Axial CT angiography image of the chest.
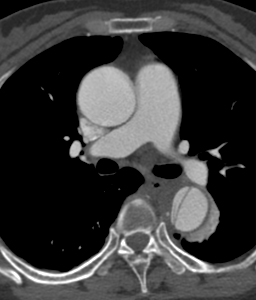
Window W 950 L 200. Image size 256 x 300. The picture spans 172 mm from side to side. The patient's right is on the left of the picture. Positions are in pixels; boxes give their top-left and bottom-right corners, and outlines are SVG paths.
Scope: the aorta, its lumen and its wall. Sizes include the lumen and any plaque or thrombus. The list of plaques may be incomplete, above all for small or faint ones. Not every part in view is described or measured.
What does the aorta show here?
Ascending aorta: outline M100 67H114L120 69L131 78L136 86V104L134 110L125 121L114 126H100L89 121L83 115L78 104V89L80 83L89 72Z
- finding: mildly dilated
- size: diameter about 40 mm
Descending aorta: outline M173 184H183L189 188H196L206 199L207 207L205 215L201 222L193 229H178L171 221L166 220L161 214L157 195Z
- finding: dissection
- size: measuring 34 by 30 mm
- true lumen: outline M185 187H188V193L183 196L184 198L178 205L175 218L172 221L171 212L173 200L177 192Z, on the right anterior side
- false lumen: outline M191 188L198 189L205 197L207 203L206 212L201 222L195 228L181 230L175 226L177 210L188 196Z, on the left posterior side, near 360 HU
- non-calcified plaque or thrombus: outline M173 184L180 185L174 194L171 202L172 205L166 213L168 215L166 220L161 214V207L158 205L160 202L158 199L160 194L165 192Z, on the right anterior side
The ascending aorta is spared here and on the rest of the scan: Stanford type B.